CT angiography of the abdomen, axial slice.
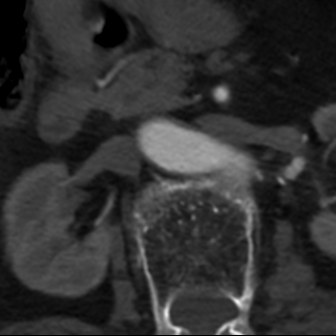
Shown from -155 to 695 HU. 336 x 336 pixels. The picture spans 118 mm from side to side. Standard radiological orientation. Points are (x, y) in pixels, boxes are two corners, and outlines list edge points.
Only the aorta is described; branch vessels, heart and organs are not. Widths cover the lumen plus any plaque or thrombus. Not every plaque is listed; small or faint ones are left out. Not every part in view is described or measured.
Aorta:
Abdominal aorta outline (151, 123) (170, 123) (185, 131) (201, 133) (225, 146) (234, 155) (234, 162) (229, 167) (192, 172) (163, 167) (143, 149) (141, 143) (141, 131): no aneurysm, dissection or stenosis, cut lengthwise, about 14 mm wide. Contrast-filled lumen: about 350 HU.
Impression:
No aneurysm, dissection or stenosis here.